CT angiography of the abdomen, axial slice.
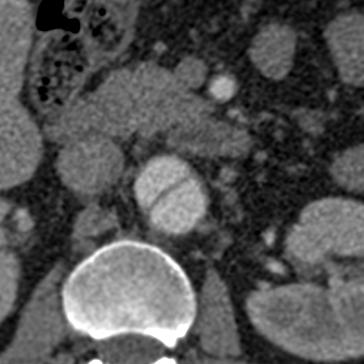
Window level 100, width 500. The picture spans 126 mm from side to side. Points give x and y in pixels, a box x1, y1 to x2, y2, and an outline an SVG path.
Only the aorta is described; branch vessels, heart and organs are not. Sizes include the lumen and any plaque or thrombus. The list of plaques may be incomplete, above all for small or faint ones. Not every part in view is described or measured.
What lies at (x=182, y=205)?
False lumen of the abdominal aorta.
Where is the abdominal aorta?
x1=136 y1=156 x2=205 y2=233.
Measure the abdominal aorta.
Measuring 28 by 22 mm.
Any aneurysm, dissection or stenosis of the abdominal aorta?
Dissected, with a true and a false lumen.
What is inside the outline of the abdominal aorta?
True lumen: outline M162 156H173L185 169L142 205L136 196V180L152 160Z, along the right anterior wall, near 180 HU. False lumen: outline M184 171L188 178L199 184V190L205 196V211L187 231L173 233L162 227L158 229L150 221V211L177 186L172 184L175 178L181 182L188 179L182 176Z, on the left posterior side, near 180 HU.